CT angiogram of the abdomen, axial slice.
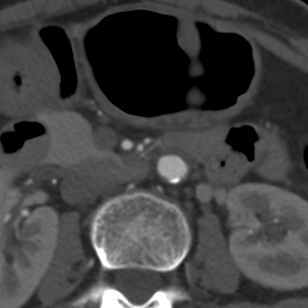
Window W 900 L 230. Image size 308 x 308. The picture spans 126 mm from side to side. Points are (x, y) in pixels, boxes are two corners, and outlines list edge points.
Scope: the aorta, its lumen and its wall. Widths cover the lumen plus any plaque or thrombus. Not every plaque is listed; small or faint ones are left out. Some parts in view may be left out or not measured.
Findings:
Abdominal aorta outline (166, 155) (177, 155) (186, 165) (185, 175) (178, 183) (170, 183) (158, 172) (158, 160): single lumen, without aneurysm or stenosis, measuring 13 by 11 mm. Calcified plaque: (175, 180), on the posterior side.
IMPRESSION
No aneurysm, dissection or stenosis here. Atherosclerosis, with calcified plaque.